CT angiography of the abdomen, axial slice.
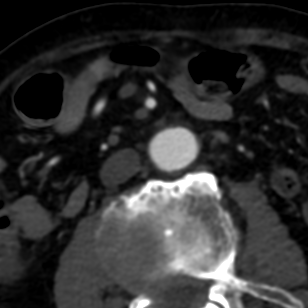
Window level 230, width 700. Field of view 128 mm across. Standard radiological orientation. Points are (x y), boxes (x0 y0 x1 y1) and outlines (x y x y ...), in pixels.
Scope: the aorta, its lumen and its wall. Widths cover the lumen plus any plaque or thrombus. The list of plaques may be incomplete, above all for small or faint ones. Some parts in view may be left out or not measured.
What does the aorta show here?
Abdominal aorta: (149 127 197 170)
- finding: no aneurysm, dissection or stenosis
- size: measuring 20 by 18 mm